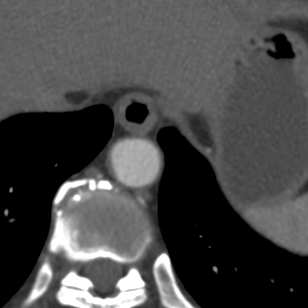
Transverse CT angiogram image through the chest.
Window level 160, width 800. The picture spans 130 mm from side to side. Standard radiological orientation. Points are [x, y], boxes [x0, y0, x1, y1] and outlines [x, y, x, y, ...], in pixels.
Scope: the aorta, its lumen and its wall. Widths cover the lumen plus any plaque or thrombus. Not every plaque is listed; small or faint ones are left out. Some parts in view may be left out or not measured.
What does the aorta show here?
[{"segment": "descending aorta", "location": "[111, 139, 158, 185]", "finding": "unremarkable", "size": "21 x 20 mm"}]